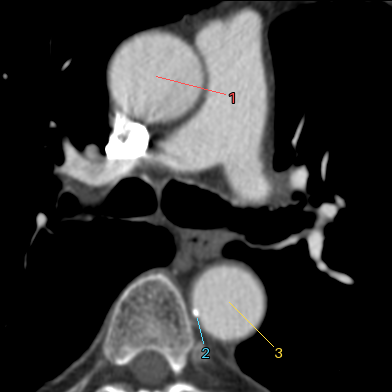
CT angiography of the chest, axial slice.
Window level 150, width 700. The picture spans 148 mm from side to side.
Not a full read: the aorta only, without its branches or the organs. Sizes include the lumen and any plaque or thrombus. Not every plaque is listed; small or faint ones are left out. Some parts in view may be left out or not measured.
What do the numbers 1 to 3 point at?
1. Patent lumen of the ascending aorta.
2. Calcified plaque in the descending thoracic aorta.
3. Patent lumen of the descending thoracic aorta.
No aneurysm, dissection or stenosis here. Atherosclerosis, with aortic wall calcification.